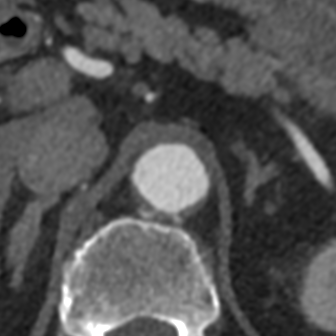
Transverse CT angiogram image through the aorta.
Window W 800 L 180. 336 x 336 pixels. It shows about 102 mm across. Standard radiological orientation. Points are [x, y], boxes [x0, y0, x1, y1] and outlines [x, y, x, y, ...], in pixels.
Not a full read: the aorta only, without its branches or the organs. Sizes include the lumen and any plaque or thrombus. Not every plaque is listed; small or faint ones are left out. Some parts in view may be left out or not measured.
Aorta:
Aorta outline [159, 144, 185, 144, 208, 176, 205, 194, 178, 212, 156, 209, 134, 185, 136, 162]: not aneurysmal, dissected or narrowed, 22 x 20 mm.
Impression:
No aneurysm, dissection or stenosis here.